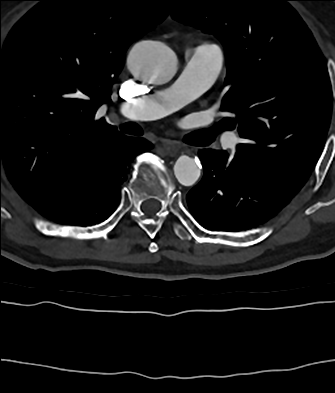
Transverse CT angiogram image through the chest.
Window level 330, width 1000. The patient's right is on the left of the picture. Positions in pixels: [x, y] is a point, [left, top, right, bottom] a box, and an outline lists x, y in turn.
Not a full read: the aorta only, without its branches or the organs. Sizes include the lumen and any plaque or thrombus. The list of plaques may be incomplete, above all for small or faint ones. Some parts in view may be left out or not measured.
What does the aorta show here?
Proximal ascending aorta [127, 41, 175, 84]: no aneurysm, dissection or stenosis.
Descending thoracic aorta [174, 153, 201, 185]: single lumen, without aneurysm or stenosis. Lumen: near 480 HU. Calcified plaque: [198, 163], along the left anterior wall.